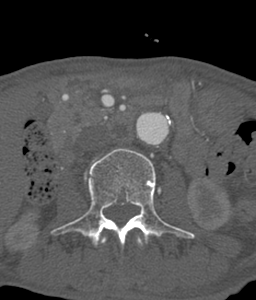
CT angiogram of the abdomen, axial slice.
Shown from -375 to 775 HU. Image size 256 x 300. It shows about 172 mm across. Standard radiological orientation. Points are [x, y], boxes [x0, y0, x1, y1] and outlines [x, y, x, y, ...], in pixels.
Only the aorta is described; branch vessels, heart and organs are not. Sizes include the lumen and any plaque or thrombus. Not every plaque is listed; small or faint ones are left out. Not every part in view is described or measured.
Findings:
Abdominal aorta outline [148, 112, 161, 112, 167, 114, 171, 120, 168, 132, 158, 144, 147, 143, 136, 137, 137, 120, 142, 113]: single lumen, without aneurysm or stenosis, measuring 25 by 22 mm. Lumen: about 420 HU. Calcified plaque: [167, 117], along the left anterior wall.
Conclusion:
No aneurysm, dissection or stenosis here. Aortic wall calcification.